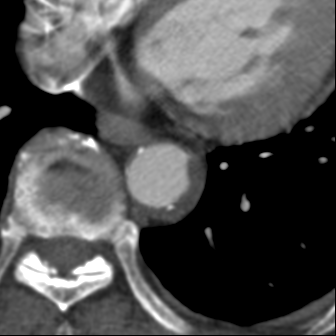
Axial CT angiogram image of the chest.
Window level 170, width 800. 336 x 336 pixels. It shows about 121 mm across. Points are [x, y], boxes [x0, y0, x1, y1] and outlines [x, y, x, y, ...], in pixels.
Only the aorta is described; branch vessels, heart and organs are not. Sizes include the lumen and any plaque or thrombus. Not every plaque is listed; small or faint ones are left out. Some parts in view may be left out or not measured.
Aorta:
Descending aorta [127, 141, 203, 216]: single lumen, without aneurysm or stenosis, about 27 mm across. Patent lumen: outline [157, 143, 175, 145, 189, 155, 189, 184, 187, 190, 172, 203, 171, 209, 164, 205, 145, 205, 135, 198, 138, 193, 136, 168, 147, 160, 147, 151], about 290 HU. Non-calcified plaque or thrombus: [193, 191], along the left posterior wall.
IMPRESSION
No aneurysm, dissection or stenosis here. Atherosclerosis, with non-calcified plaque or thrombus.